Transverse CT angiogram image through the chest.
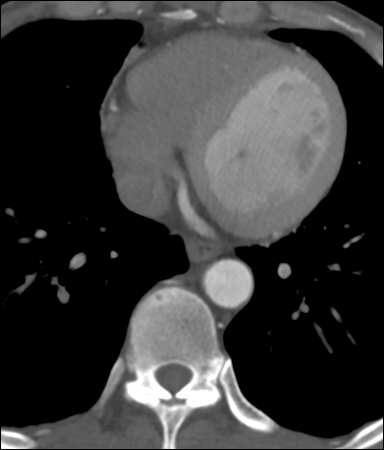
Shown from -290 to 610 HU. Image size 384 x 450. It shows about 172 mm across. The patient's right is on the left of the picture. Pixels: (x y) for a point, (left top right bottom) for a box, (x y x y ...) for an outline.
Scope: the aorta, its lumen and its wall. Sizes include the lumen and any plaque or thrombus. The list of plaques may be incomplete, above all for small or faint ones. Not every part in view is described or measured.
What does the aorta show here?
Descending thoracic aorta: (206 261 251 306)
- finding: not aneurysmal, dissected or narrowed
- size: measuring 21 by 20 mm